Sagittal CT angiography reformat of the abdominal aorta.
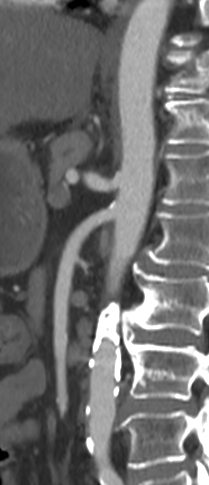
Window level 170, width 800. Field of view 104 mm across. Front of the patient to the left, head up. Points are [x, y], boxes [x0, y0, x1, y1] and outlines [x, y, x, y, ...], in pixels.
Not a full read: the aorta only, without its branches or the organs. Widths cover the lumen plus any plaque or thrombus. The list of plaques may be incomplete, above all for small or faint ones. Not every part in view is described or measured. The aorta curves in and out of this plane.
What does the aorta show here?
Aorta from the descending thoracic part to the abdominal part outline [144, 0, 169, 0, 154, 55, 150, 87, 153, 180, 134, 250, 117, 271, 120, 274, 112, 275, 117, 222, 111, 217, 109, 206, 119, 198, 119, 188, 113, 185, 113, 181, 123, 163, 119, 74, 129, 23]: not aneurysmal, dissected or narrowed, greatest width here about 17 mm. Calcified plaque: [112, 205].
Abdominal aorta outline [107, 291, 116, 292, 114, 299, 120, 309, 117, 332, 121, 339, 121, 367, 120, 377, 116, 378, 118, 395, 114, 399, 106, 455, 94, 455, 86, 443, 90, 434, 86, 408, 91, 400, 92, 375, 88, 362, 94, 354, 92, 342, 107, 305, 103, 302]: not aneurysmal, dissected or narrowed, greatest width here about 15 mm. Patent lumen: outline [105, 337, 112, 340, 115, 345, 114, 415, 106, 441, 106, 454, 95, 455, 95, 443, 90, 435, 91, 376, 96, 365, 94, 352, 98, 350], about 300 HU. Non-calcified wall material: [110, 295]. Calcified plaque: [88, 410]; [89, 442]; [91, 363]; [100, 331]; [116, 391].